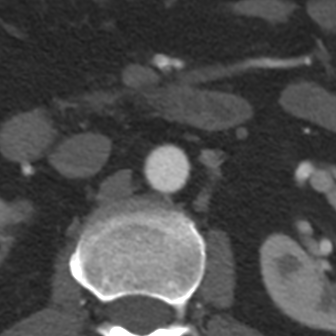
Axial CT angiogram image of the abdomen.
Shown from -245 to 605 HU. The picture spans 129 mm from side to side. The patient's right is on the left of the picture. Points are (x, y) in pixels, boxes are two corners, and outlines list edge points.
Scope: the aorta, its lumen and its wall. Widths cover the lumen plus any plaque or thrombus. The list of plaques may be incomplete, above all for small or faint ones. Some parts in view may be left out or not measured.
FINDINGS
Abdominal aorta outline (161, 147) (177, 148) (187, 161) (185, 182) (174, 191) (156, 189) (147, 178) (147, 160): single lumen, without aneurysm or stenosis, about 17 mm across. Patent lumen: near 360 HU.
Impression:
No aneurysm, dissection or stenosis here.